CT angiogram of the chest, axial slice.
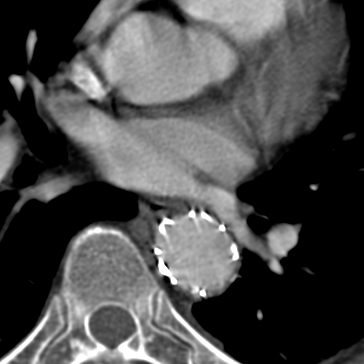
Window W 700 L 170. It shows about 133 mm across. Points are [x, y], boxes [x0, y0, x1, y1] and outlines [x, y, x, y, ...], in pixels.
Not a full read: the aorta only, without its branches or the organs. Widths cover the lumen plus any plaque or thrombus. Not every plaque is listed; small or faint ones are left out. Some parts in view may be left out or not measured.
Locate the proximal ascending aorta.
[105, 19, 208, 102].
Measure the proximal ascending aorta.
Short axis about 28 mm (oblique cut).
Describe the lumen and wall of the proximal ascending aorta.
Patent lumen: about 260 HU.
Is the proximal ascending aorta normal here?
Single lumen, without aneurysm or stenosis.
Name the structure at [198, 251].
Patent lumen of the descending thoracic aorta.
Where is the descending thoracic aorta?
[156, 217, 232, 289].
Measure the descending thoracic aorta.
Short axis about 24 mm (oblique cut).
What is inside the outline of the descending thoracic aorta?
Patent lumen: about 270 HU. A ring of very dense spots lines the wall, from a stent or heavy calcification.
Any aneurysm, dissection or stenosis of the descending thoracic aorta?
Single lumen, without aneurysm or stenosis.